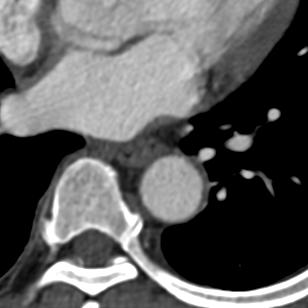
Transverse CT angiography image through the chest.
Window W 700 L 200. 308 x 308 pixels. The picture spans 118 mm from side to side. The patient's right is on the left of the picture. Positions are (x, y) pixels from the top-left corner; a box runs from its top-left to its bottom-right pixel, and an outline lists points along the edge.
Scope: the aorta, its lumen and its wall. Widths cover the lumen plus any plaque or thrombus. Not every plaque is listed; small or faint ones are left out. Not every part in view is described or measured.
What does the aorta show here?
Descending thoracic aorta outline (165, 156) (182, 158) (197, 171) (202, 181) (197, 207) (181, 220) (163, 220) (142, 200) (145, 173): not aneurysmal, dissected or narrowed, 25 x 23 mm.